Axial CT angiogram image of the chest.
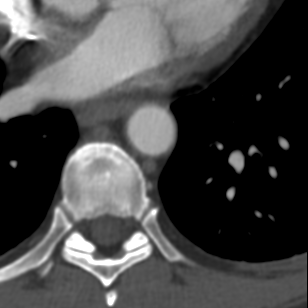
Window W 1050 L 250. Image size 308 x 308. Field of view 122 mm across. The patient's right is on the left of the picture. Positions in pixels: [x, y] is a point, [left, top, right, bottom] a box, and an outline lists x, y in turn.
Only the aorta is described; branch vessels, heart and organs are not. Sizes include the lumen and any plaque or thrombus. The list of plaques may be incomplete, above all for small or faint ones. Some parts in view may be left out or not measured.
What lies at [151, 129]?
Contrast-filled lumen of the descending aorta.
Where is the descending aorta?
[127, 104, 174, 154].
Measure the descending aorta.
20 x 19 mm.
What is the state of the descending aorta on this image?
Single lumen, without aneurysm or stenosis.
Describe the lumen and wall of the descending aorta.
Contrast-filled lumen: about 420 HU.